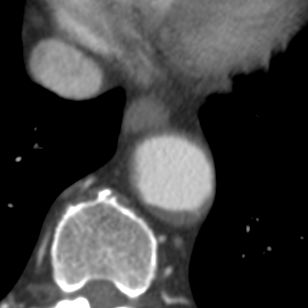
Axial CT angiography image of the chest.
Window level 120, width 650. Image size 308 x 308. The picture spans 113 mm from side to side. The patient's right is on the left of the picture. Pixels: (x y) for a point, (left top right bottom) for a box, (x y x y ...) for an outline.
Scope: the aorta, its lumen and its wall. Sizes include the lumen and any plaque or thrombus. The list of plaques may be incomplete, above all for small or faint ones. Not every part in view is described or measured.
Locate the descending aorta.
(128 134 211 219).
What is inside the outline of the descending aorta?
Patent lumen: near 300 HU. Non-calcified wall material: outline (133 152 136 153 137 178 128 173 128 162), on the right side; outline (154 206 165 209 196 208 198 212 184 219 170 219 158 214), along the posterior wall.
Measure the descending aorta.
34 x 28 mm.
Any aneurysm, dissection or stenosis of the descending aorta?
Mild dilatation; no dissection or stenosis.